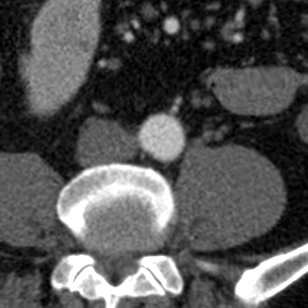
Transverse CT angiogram image through the abdomen.
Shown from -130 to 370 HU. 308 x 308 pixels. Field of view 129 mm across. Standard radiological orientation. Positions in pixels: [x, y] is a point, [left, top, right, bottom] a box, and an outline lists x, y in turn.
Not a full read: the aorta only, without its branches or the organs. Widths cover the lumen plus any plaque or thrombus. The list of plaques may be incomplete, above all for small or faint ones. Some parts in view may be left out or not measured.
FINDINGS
Abdominal aorta [140, 116, 182, 158]: not aneurysmal, dissected or narrowed, about 18 mm across.
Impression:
No aneurysm, dissection or stenosis here.